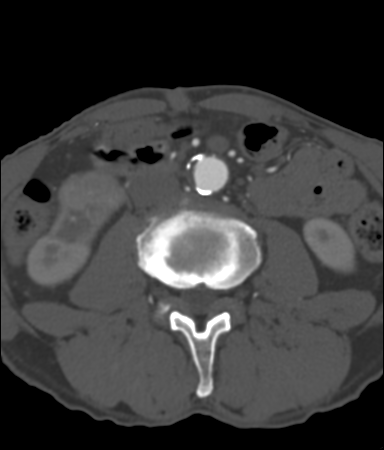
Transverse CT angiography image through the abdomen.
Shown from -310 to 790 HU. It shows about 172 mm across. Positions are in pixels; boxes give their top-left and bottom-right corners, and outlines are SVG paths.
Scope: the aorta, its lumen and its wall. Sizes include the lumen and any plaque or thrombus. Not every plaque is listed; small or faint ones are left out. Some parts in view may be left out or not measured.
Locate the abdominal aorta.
x1=186 y1=155 x2=227 y2=191.
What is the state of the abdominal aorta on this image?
No aneurysm, dissection or stenosis.
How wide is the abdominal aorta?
20 x 16 mm.
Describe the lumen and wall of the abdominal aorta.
Patent lumen: (x=212, y=174). Wall calcification: (x=199, y=157), on the right anterior side.